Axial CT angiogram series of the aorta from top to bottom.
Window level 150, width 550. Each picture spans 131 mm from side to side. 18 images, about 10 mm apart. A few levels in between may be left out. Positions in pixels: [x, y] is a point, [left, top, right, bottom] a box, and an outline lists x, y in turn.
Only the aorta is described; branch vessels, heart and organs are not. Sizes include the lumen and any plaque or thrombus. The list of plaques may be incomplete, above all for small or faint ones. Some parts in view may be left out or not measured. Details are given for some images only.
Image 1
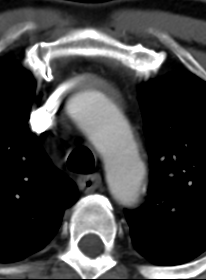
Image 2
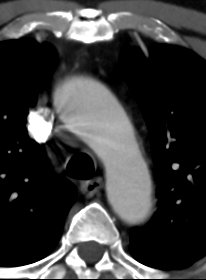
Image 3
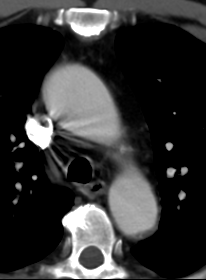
Image 1. Aortic arch outline [85, 90, 98, 91, 109, 99, 126, 120, 133, 135, 138, 156, 144, 168, 141, 182, 146, 186, 146, 190, 143, 193, 139, 193, 129, 203, 121, 202, 111, 193, 107, 182, 103, 156, 67, 112, 67, 102, 74, 95]: not aneurysmal, dissected or narrowed, cut lengthwise, about 26 mm wide.
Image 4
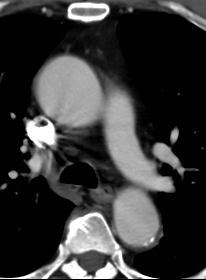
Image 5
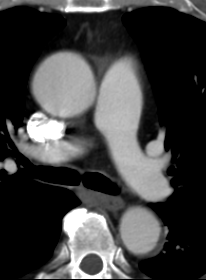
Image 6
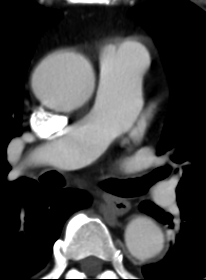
Image 4. Ascending aorta outline [60, 57, 75, 57, 81, 60, 88, 66, 97, 80, 100, 88, 101, 101, 97, 115, 90, 123, 77, 126, 59, 123, 45, 112, 39, 101, 37, 87, 40, 77, 46, 66]: borderline calibre; not dissected or narrowed, short axis about 39 mm (oblique cut). Descending thoracic aorta outline [127, 189, 137, 189, 143, 193, 149, 200, 161, 224, 161, 237, 153, 247, 133, 249, 123, 242, 117, 231, 114, 203, 119, 194]: no aneurysm, dissection or stenosis, short axis about 28 mm (oblique cut). Non-calcified wall material: [136, 247], on the posterior side; [159, 234], on the left posterior side.
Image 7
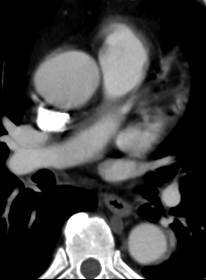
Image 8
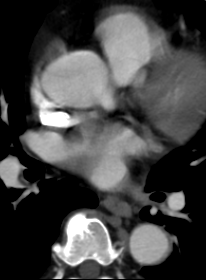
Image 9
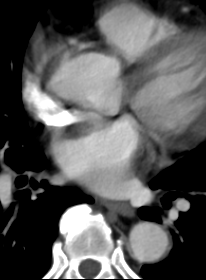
Image 8. Proximal ascending aorta outline [78, 51, 93, 52, 106, 67, 107, 81, 112, 89, 113, 99, 113, 105, 110, 108, 104, 108, 97, 102, 85, 107, 62, 106, 43, 89, 43, 74, 50, 63, 69, 53]: borderline in width, below aneurysm size; no dissection or stenosis, short axis about 37 mm (oblique cut). Descending thoracic aorta outline [143, 225, 156, 226, 170, 237, 172, 250, 165, 259, 157, 263, 140, 262, 130, 251, 130, 237, 137, 228]: not aneurysmal, dissected or narrowed, diameter about 26 mm. Non-calcified wall material: [169, 250], on the left side.
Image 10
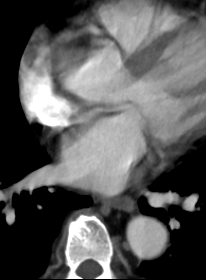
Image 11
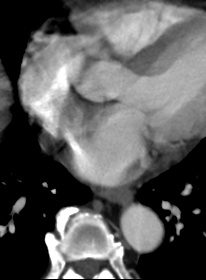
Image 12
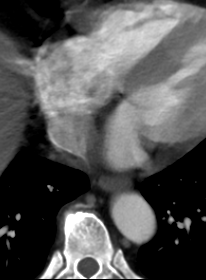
Image 11. Descending thoracic aorta outline [133, 205, 140, 205, 150, 211, 160, 224, 160, 238, 151, 249, 135, 249, 124, 236, 121, 219, 124, 212]: not aneurysmal, dissected or narrowed, about 24 mm wide, cut at a slant.
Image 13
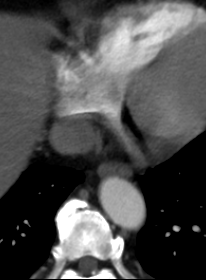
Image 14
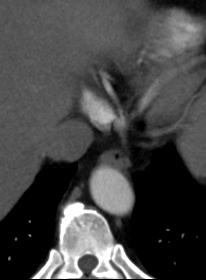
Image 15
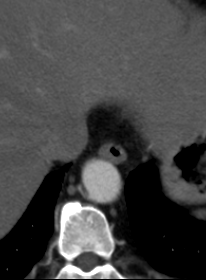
Image 14. Aorta outline [100, 168, 114, 169, 125, 179, 132, 196, 131, 206, 127, 211, 122, 213, 111, 212, 99, 205, 93, 197, 91, 180, 93, 174]: single lumen, without aneurysm or stenosis, about 23 mm wide, cut at a slant.
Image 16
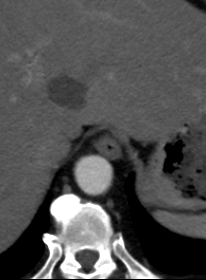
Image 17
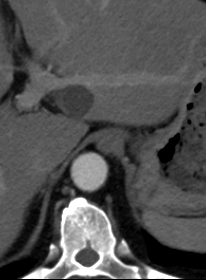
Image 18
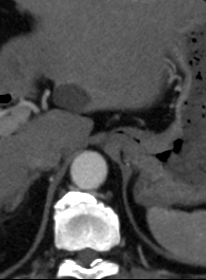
Image 16. Aorta outline [88, 156, 99, 156, 106, 160, 110, 167, 108, 185, 98, 193, 88, 193, 80, 186, 77, 180, 77, 164, 84, 157]: not aneurysmal, dissected or narrowed, measuring 25 by 22 mm.
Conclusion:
Mild dilatation of the ascending aorta, seen on image 5. No dissection or stenosis on these images. Atherosclerosis, with non-calcified plaque or thrombus.